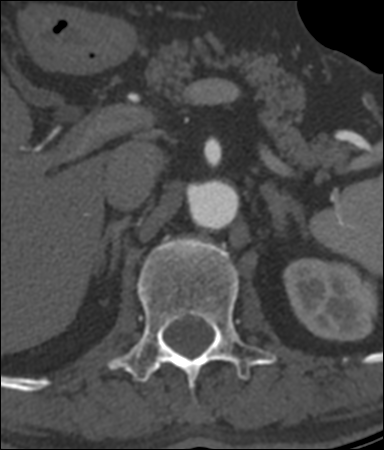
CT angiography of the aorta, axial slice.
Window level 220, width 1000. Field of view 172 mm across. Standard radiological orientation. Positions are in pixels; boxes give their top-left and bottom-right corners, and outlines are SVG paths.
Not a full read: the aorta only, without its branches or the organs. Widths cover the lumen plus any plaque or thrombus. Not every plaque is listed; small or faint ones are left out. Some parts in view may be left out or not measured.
FINDINGS
Aorta x1=192 y1=185 x2=234 y2=225: single lumen, without aneurysm or stenosis, diameter about 19 mm. Patent lumen: near 400 HU.
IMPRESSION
No aneurysm, dissection or stenosis here.